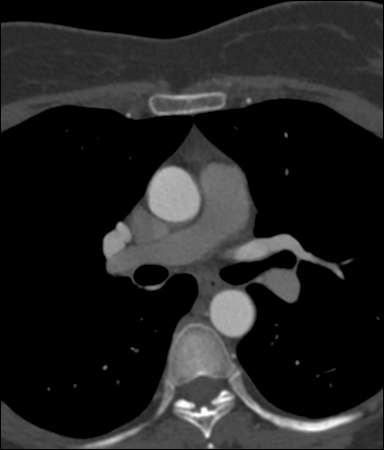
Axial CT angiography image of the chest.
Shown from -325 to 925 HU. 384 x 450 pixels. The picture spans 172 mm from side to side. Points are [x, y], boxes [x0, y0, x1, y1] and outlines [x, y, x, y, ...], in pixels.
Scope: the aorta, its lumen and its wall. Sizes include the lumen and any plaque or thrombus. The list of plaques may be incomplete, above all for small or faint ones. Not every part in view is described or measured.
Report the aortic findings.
Ascending aorta [149, 167, 200, 221]: unremarkable, about 24 mm across. Lumen: near 500 HU.
Descending thoracic aorta [210, 290, 252, 336]: unremarkable, diameter about 20 mm. Lumen: near 510 HU.